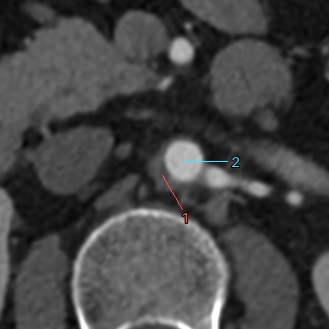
CT angiogram of the abdomen, axial slice.
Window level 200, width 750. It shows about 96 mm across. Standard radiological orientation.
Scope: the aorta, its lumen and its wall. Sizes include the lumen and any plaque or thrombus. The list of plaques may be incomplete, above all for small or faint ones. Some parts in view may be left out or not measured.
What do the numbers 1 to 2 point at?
1. Non-calcified plaque or thrombus in the abdominal aorta.
2. Lumen of the abdominal aorta.
No aneurysm, dissection or stenosis here. Atherosclerosis, with non-calcified plaque or thrombus.